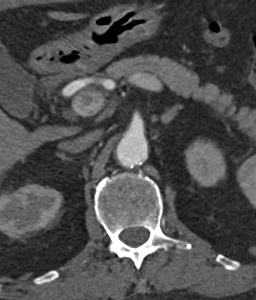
CT angiogram of the aorta, axial slice.
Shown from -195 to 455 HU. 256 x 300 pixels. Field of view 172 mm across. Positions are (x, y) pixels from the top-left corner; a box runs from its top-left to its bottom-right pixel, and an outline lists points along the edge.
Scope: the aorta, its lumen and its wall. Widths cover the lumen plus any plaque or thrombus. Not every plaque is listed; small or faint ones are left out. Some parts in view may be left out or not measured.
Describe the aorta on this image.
[{"segment": "aorta", "location": "(117, 135)-(146, 166)", "finding": "no aneurysm, dissection or stenosis", "size": "22 x 20 mm", "contrast-filled lumen": "about 270 HU"}]